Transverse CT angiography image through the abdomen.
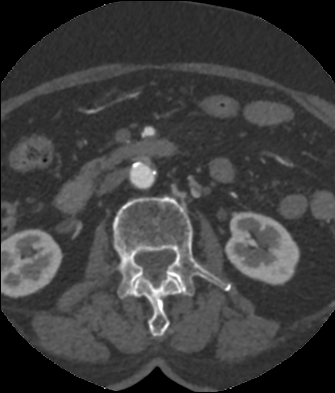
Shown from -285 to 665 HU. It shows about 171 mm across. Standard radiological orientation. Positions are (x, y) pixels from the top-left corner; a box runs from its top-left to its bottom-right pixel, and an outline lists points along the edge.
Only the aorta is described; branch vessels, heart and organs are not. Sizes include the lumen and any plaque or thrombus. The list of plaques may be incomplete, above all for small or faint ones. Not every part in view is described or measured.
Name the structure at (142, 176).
Contrast-filled lumen of the abdominal aorta.
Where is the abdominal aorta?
Outline (138, 160) (147, 160) (155, 168) (154, 179) (145, 188) (139, 188) (130, 179) (132, 165).
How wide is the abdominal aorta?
15 x 13 mm.
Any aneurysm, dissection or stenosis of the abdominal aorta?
Not aneurysmal, dissected or narrowed.
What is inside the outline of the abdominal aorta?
Contrast-filled lumen: (142, 176), about 420 HU. Wall calcification: (135, 165), along the right anterior wall; (154, 172), on the left side.